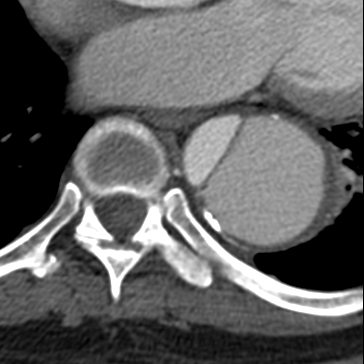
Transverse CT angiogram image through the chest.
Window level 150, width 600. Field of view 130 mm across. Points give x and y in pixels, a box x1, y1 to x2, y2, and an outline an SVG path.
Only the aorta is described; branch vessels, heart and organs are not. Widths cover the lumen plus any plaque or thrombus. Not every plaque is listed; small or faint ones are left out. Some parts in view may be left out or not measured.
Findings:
Descending thoracic aorta x1=183 y1=114 x2=341 y2=249: aneurysm with dissection, measuring 59 by 48 mm. True lumen: outline M230 114L241 118L234 135L213 167L214 171L199 187L193 186L183 167L188 140L209 119Z, on the right anterior side, about 280 HU. False lumen: outline M266 119L286 121L304 132L320 147L323 167L321 199L309 223L289 240L263 245L253 244L224 227L207 209L211 196L205 198L203 193L218 166L231 152L237 136Z, about 210 HU. Non-calcified wall material: (x=197, y=192), on the right side; (x=331, y=187), along the left wall. Calcified plaque: (x=214, y=223), along the right posterior wall.
Conclusion:
Aneurysm with dissection of the descending thoracic aorta. Aortic wall calcification.